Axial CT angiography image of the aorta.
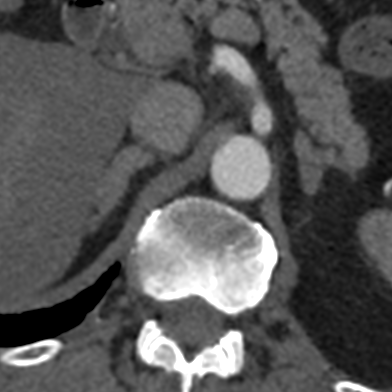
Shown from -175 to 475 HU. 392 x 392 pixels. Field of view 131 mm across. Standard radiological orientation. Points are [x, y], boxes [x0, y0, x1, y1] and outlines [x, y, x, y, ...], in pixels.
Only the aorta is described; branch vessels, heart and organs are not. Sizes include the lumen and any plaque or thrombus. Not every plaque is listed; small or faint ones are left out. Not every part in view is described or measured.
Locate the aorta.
Outline [234, 137, 253, 139, 267, 157, 267, 182, 253, 196, 230, 196, 214, 178, 214, 157].
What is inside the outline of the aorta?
Contrast-filled lumen: about 280 HU.
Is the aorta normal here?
Not aneurysmal, dissected or narrowed.
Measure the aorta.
About 19 mm across.